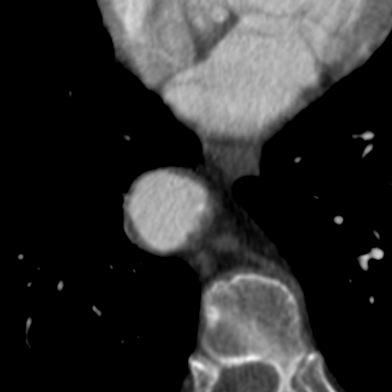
Transverse CT angiogram image through the chest.
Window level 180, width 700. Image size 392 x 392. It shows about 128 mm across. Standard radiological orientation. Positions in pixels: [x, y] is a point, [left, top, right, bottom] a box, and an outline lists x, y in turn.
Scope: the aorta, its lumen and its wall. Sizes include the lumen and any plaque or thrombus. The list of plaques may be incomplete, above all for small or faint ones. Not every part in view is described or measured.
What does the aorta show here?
Descending thoracic aorta: outline [177, 169, 190, 171, 202, 183, 210, 211, 204, 229, 193, 240, 171, 248, 156, 248, 141, 242, 131, 232, 131, 198, 147, 176]
- finding: not aneurysmal, dissected or narrowed
- size: measuring 28 by 25 mm
- non-calcified wall material: [181, 173], on the left anterior side; outline [203, 213, 208, 215, 204, 229, 193, 240, 187, 240, 186, 233, 199, 223, 197, 217], on the left posterior side